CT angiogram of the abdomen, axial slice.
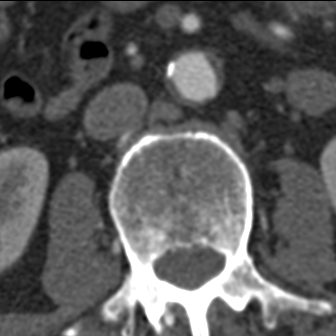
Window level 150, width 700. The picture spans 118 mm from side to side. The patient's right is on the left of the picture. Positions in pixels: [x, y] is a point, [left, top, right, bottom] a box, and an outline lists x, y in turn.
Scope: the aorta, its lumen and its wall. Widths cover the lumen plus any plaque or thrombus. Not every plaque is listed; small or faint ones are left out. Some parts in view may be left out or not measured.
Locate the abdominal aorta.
[165, 46, 223, 104].
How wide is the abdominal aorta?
Diameter about 20 mm.
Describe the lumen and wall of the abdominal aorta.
Patent lumen: [194, 76]. Non-calcified plaque or thrombus: [174, 90], on the right posterior side; [186, 51], on the anterior side; outline [203, 49, 217, 57, 223, 71, 221, 83, 216, 82], on the left anterior side. Wall calcification: [171, 67], on the right side.
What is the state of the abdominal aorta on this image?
Single lumen, without aneurysm or stenosis.